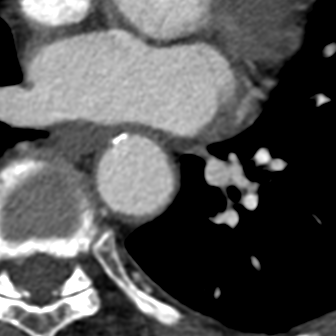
Transverse CT angiogram image through the chest.
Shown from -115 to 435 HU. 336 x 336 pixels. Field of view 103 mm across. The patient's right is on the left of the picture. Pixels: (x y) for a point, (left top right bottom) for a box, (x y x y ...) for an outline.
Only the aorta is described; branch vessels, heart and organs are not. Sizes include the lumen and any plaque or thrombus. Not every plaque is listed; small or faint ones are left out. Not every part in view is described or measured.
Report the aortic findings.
Descending thoracic aorta outline (118 134 146 137 166 157 173 174 173 189 153 212 126 214 113 210 97 189 97 168 108 144): no aneurysm, dissection or stenosis, measuring 25 by 23 mm. Wall calcification: (123 136), on the right anterior side.